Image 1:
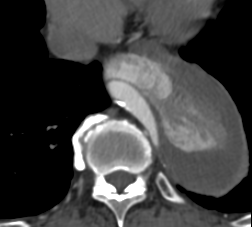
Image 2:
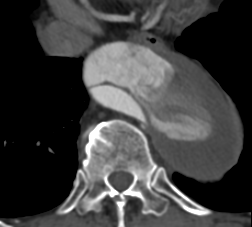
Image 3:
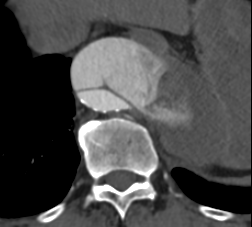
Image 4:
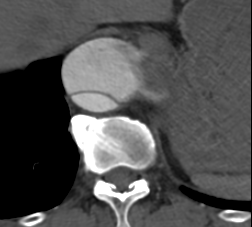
Axial CT angiogram series of the aorta from top to bottom.
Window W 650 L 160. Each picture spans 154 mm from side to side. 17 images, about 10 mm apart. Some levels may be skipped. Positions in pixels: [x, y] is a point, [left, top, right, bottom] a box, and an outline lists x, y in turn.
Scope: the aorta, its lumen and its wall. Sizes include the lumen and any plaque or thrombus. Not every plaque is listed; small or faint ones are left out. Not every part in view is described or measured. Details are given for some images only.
Image 2. Descending aorta outline [114, 42, 143, 46, 159, 56, 179, 53, 200, 69, 222, 94, 231, 120, 235, 157, 233, 164, 217, 178, 207, 179, 180, 171, 154, 144, 139, 119, 104, 106, 93, 97, 84, 80, 85, 61, 103, 45]: aneurysm with dissection, cut lengthwise, about 50 mm wide. True lumen: [113, 98]. False lumen: [112, 63]; [153, 74]. Non-calcified plaque or thrombus: [127, 90]; [192, 96].
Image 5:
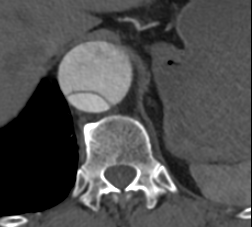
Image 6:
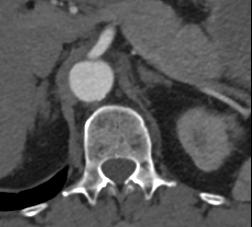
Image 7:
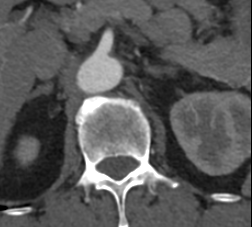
Image 5. Aorta outline [96, 41, 104, 41, 124, 52, 129, 62, 130, 81, 125, 94, 115, 104, 102, 111, 86, 111, 76, 108, 69, 102, 60, 86, 59, 67, 63, 58, 76, 46]: aneurysm with dissection, diameter about 44 mm. True lumen: [88, 102], along the posterior wall. False lumen: [97, 68], near 230 HU.
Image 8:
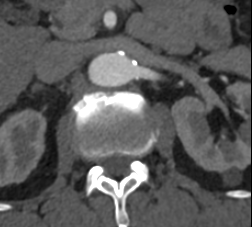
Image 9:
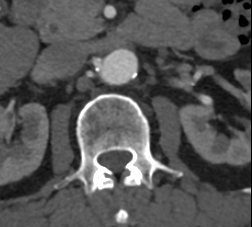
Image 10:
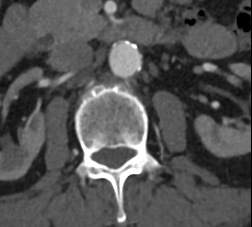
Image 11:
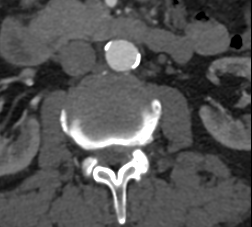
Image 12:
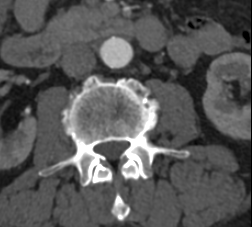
Image 12. Abdominal aorta outline [110, 38, 121, 38, 131, 48, 131, 57, 123, 66, 111, 67, 101, 56, 101, 47]: single lumen, without aneurysm or stenosis, 19 x 18 mm.
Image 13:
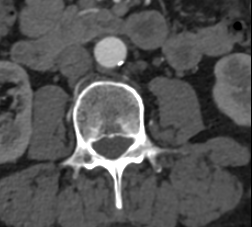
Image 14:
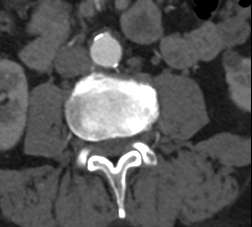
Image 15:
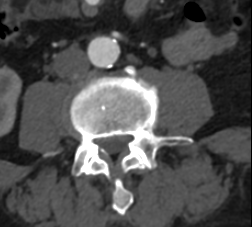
Image 13. Abdominal aorta outline [107, 37, 119, 39, 124, 43, 126, 48, 123, 62, 118, 65, 105, 66, 96, 60, 95, 46, 99, 41]: single lumen, without aneurysm or stenosis, diameter about 19 mm. Calcified plaque: [120, 63], along the left posterior wall.
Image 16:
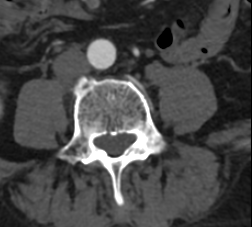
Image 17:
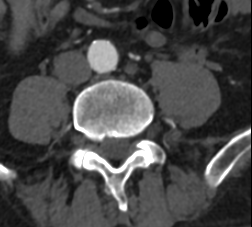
Image 16. Abdominal aorta outline [96, 40, 107, 40, 115, 49, 115, 59, 107, 67, 97, 68, 87, 58, 87, 49]: not aneurysmal, dissected or narrowed, about 18 mm across.
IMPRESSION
Aneurysm of the descending aorta, seen from images 1 to 5, widest on image 5 (short axis about 43 mm). Dissection of the descending aorta, seen from images 1 to 5, widest on image 5 (short axis about 43 mm). Calcified plaque.